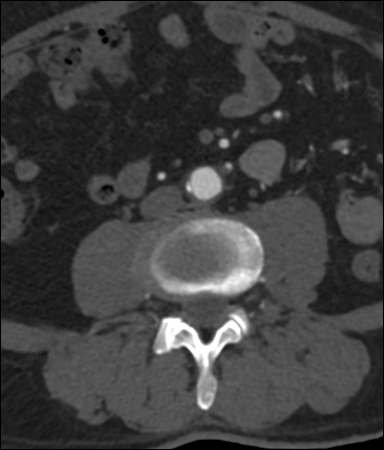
Transverse CT angiography image through the abdomen.
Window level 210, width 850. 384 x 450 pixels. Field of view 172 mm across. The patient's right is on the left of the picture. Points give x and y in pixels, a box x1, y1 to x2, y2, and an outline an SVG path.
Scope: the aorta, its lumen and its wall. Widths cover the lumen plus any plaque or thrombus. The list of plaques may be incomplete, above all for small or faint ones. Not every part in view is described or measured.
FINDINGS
Abdominal aorta x1=186 y1=168 x2=219 y2=198: no aneurysm, dissection or stenosis, measuring 15 by 14 mm.
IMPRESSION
No aneurysm, dissection or stenosis here.